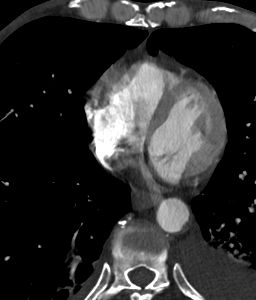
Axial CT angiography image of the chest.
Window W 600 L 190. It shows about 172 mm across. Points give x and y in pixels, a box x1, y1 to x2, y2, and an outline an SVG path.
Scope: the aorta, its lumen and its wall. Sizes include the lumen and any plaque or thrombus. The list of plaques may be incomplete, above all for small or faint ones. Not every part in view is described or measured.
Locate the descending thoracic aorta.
x1=157 y1=198 x2=191 y2=233.
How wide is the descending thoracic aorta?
Diameter about 24 mm.
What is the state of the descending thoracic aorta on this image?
Not aneurysmal, dissected or narrowed.
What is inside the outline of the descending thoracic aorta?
Lumen: about 280 HU. Non-calcified wall material: (x=185, y=226), on the left posterior side.